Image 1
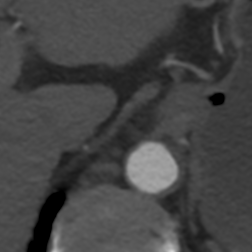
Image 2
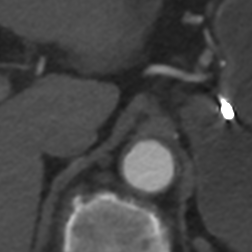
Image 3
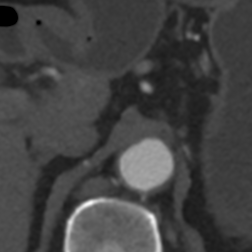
Axial CT angiogram series of the aorta from top to bottom.
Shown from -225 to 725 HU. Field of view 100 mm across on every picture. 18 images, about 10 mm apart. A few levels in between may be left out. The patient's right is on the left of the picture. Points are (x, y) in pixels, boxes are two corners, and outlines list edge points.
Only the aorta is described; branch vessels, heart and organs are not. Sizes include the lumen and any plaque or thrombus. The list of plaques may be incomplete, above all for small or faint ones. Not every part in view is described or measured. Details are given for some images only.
Image 3. Aorta (118, 137)-(174, 192): no aneurysm, dissection or stenosis, diameter about 22 mm.
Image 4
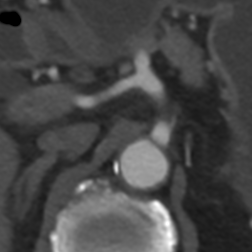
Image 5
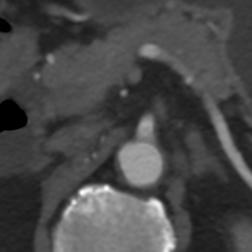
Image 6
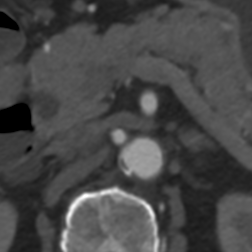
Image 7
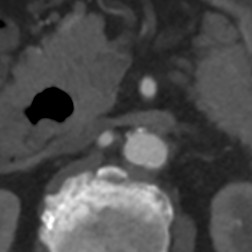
Image 6. Abdominal aorta (116, 137)-(162, 178): single lumen, without aneurysm or stenosis, measuring 19 by 17 mm.
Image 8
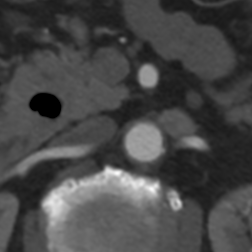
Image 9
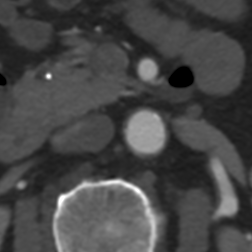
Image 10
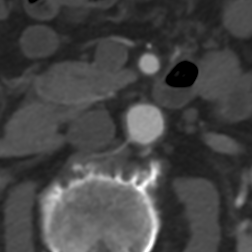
Image 9. Abdominal aorta (124, 110)-(166, 155): not aneurysmal, dissected or narrowed, measuring 19 by 17 mm.
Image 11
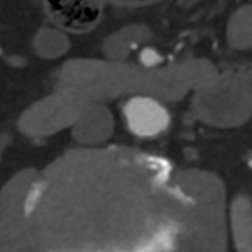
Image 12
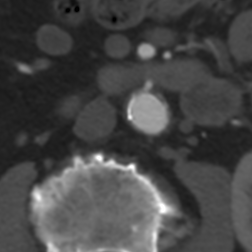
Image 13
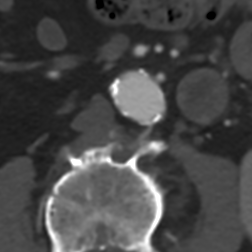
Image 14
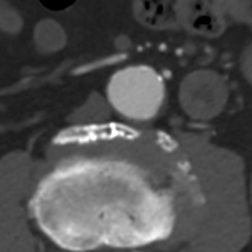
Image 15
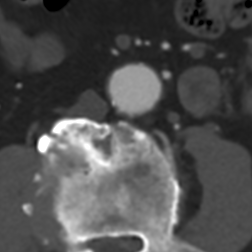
Image 15. Abdominal aorta (107, 64)-(160, 114): single lumen, without aneurysm or stenosis, 21 x 20 mm.
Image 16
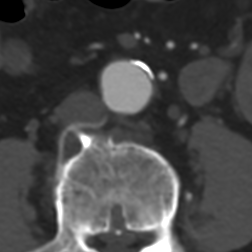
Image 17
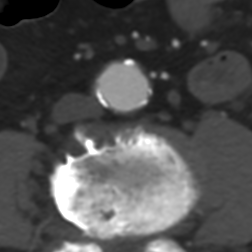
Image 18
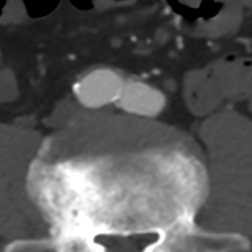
Image 18. Abdominal aorta (74, 68)-(162, 117): no dissection or stenosis seen; the true width is hard to judge on this cut, at or near the bifurcation, short axis about 15 mm. Calcified plaque: (76, 86).
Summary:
No dissection or stenosis on these images. Atherosclerosis, with aortic wall calcification.